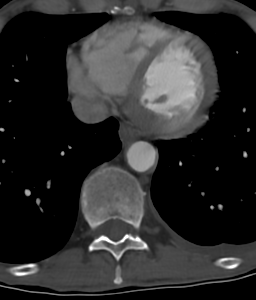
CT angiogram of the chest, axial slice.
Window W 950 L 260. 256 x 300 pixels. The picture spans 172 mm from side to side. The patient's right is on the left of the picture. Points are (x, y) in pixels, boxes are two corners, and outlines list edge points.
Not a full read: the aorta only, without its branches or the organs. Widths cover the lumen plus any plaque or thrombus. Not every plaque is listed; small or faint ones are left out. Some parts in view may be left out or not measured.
Aorta:
Descending aorta (127, 142)-(155, 171): not aneurysmal, dissected or narrowed, about 19 mm across.
IMPRESSION
No aneurysm, dissection or stenosis here.